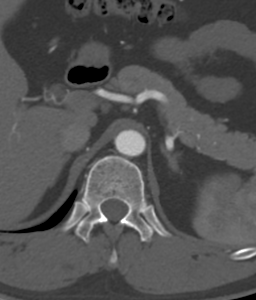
CT angiogram of the aorta, axial slice.
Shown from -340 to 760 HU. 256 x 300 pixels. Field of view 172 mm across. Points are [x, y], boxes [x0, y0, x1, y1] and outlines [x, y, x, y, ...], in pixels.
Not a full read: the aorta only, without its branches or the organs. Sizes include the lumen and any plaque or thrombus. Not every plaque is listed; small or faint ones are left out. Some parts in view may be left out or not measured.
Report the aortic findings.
Aorta: outline [124, 130, 137, 131, 143, 137, 144, 148, 139, 154, 127, 155, 116, 148, 115, 137]
- finding: single lumen, without aneurysm or stenosis
- size: measuring 21 by 17 mm